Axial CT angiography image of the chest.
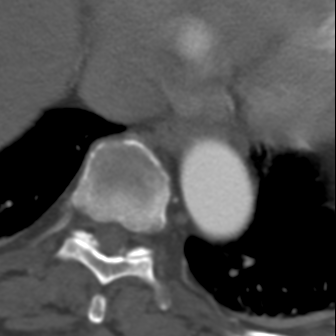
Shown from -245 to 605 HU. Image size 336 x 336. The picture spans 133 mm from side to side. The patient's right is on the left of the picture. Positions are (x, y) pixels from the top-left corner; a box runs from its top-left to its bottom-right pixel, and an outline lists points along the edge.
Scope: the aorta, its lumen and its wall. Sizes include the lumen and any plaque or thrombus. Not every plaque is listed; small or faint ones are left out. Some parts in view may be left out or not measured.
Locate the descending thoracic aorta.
(182, 142)-(250, 234).
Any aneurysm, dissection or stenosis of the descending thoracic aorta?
Not aneurysmal, dissected or narrowed.
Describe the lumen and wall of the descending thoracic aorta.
Lumen: near 360 HU.
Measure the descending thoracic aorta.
About 26 mm wide, cut at a slant.